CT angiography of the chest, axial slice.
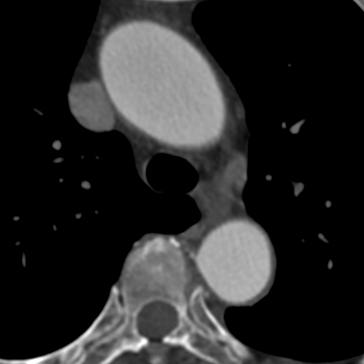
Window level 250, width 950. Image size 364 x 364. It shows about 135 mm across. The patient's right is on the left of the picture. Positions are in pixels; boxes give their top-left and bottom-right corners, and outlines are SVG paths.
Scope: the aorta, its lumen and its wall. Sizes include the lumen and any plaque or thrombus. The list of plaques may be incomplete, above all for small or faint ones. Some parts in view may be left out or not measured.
FINDINGS
Ascending aorta outline M132 23H151L173 32L206 63L222 103V121L215 136L202 143H171L139 127L117 107L104 80L102 49L117 29Z: slightly wide (borderline), with no dissection or stenosis, short axis about 35 mm (oblique cut). Lumen: about 350 HU.
Descending aorta outline M229 222L252 225L264 237L269 253L266 283L246 300L220 297L198 266V253L203 242L213 231Z: not aneurysmal, dissected or narrowed, diameter about 28 mm.
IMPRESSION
Borderline calibre of the ascending aorta.